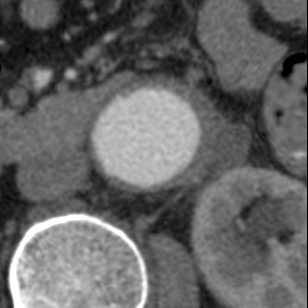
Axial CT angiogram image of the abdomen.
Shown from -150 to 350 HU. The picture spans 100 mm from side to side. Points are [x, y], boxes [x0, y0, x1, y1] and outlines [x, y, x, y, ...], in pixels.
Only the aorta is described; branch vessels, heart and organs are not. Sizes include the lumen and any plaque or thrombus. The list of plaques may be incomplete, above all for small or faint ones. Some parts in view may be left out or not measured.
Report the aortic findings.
Abdominal aorta: [94, 81, 210, 191]
- finding: aneurysm
- size: diameter about 37 mm
- lumen: outline [143, 88, 164, 89, 176, 95, 190, 107, 200, 129, 190, 161, 168, 179, 148, 187, 111, 175, 94, 146, 94, 130, 100, 114, 119, 97, 128, 97]
- non-calcified wall material: outline [154, 81, 175, 83, 187, 89, 204, 106, 210, 120, 210, 150, 202, 168, 185, 183, 160, 191, 152, 191, 151, 186, 168, 180, 191, 161, 201, 129, 191, 107, 170, 90, 152, 88], on the left side